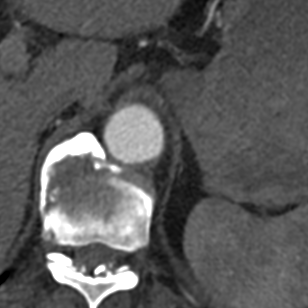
Axial CT angiogram image of the aorta.
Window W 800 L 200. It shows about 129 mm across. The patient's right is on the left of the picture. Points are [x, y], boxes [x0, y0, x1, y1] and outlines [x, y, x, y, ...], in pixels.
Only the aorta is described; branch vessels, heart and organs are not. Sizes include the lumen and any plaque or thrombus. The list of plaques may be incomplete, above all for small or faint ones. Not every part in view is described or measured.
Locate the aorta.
Outline [128, 106, 148, 109, 162, 129, 161, 149, 156, 156, 141, 162, 117, 159, 109, 151, 104, 139, 111, 117].
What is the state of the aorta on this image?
Single lumen, without aneurysm or stenosis.
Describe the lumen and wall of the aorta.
Contrast-filled lumen: near 370 HU.
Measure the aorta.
About 24 mm across.